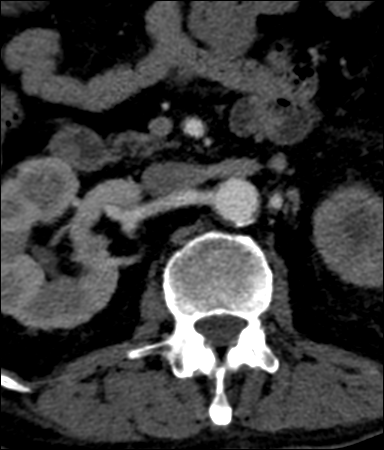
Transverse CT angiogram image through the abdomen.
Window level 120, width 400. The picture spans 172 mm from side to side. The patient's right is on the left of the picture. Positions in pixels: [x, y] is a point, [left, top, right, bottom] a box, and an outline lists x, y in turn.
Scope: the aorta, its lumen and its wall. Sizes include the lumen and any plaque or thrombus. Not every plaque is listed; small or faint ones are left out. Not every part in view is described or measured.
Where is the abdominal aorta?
[213, 179, 258, 227].
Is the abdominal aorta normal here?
Single lumen, without aneurysm or stenosis.
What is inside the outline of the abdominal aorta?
Contrast-filled lumen: outline [229, 179, 248, 183, 254, 189, 255, 208, 250, 219, 246, 221, 225, 218, 213, 203, 213, 195], about 190 HU. Non-calcified plaque or thrombus: [229, 222], on the posterior side; [255, 214], on the left posterior side.
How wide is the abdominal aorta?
22 x 20 mm.